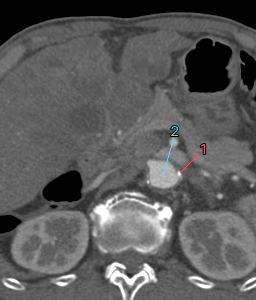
Transverse CT angiography image through the abdomen.
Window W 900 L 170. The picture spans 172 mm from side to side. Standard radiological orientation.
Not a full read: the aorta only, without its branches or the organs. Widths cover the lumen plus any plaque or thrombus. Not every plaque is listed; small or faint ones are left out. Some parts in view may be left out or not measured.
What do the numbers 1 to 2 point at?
1. Wall calcification in the abdominal aorta.
2. Patent lumen of the abdominal aorta.
No aneurysm, dissection or stenosis here. Atherosclerosis, with calcified plaque and non-calcified plaque or thrombus.